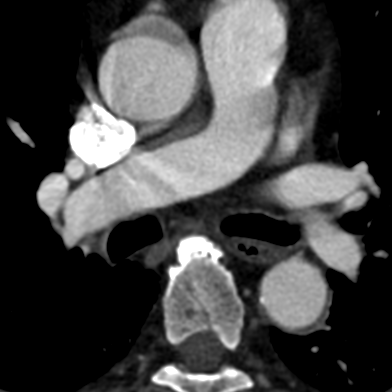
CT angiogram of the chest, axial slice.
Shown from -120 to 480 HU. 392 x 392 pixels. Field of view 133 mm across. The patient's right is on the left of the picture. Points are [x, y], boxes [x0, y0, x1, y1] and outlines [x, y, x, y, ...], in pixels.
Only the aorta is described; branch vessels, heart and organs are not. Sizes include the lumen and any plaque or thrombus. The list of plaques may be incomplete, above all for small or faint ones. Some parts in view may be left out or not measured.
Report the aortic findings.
[{"segment": "ascending aorta", "location": "[99, 36, 195, 118]", "finding": "single lumen, without aneurysm or stenosis", "size": "about 28 mm wide, cut at a slant", "lumen": "about 280 HU"},
{"segment": "descending aorta", "location": "[255, 261, 331, 333]", "finding": "single lumen, without aneurysm or stenosis", "size": "26 x 24 mm", "lumen": "[294, 294]", "non-calcified plaque or thrombus": "[262, 314], on the right posterior side; [326, 310], on the left side"}]